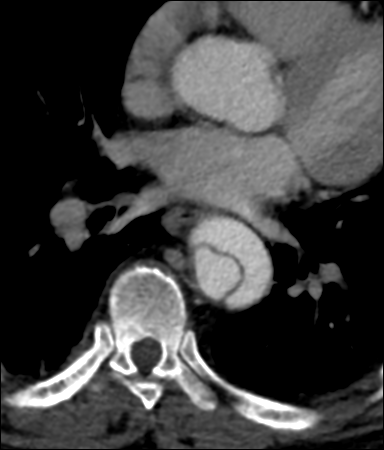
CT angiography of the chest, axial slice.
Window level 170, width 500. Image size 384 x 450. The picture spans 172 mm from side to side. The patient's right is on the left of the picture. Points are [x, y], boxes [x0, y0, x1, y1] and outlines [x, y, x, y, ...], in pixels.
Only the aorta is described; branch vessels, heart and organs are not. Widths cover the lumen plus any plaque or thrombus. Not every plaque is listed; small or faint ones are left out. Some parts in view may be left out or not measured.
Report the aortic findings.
Proximal ascending aorta: [176, 41, 276, 128]
- finding: borderline calibre; not dissected or narrowed
- size: short axis about 35 mm (oblique cut)
Descending thoracic aorta: [189, 218, 269, 305]
- finding: dissected, with a true and a false lumen
- size: short axis about 36 mm (oblique cut)
- true lumen: outline [201, 248, 206, 248, 220, 257, 229, 257, 236, 264, 239, 279, 220, 297, 207, 294, 200, 286, 196, 256, 197, 250], on the right posterior side
- false lumen: [232, 238], along the left anterior wall, near 280 HU
- non-calcified wall material: [192, 275], on the right posterior side
The ascending aorta is spared here and on the rest of the scan: Stanford type B.